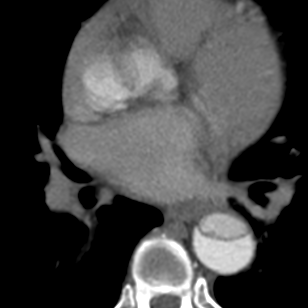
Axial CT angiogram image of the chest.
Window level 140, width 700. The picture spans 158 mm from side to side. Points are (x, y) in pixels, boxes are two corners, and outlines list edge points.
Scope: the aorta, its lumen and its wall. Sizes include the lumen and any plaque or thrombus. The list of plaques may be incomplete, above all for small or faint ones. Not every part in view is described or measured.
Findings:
Ascending aorta (81, 28)-(180, 112): dissected, with a true and a false lumen, about 42 mm wide, cut at a slant. True lumen: (145, 66), on the left side. False lumen: outline (104, 53) (111, 58) (117, 70) (123, 67) (132, 75) (139, 93) (135, 97) (126, 98) (123, 101) (124, 108) (116, 108) (113, 111) (109, 108) (102, 111) (93, 110) (82, 97) (81, 69) (87, 65) (83, 59) (88, 60) (91, 56) (95, 58), on the right posterior side, near 280 HU. Non-calcified wall material: (118, 42), on the anterior side, near 60 HU.
Descending aorta (193, 209)-(253, 273): dissected, with a true and a false lumen, about 30 mm wide, cut at a slant. True lumen: outline (213, 212) (229, 214) (240, 220) (246, 226) (247, 232) (239, 238) (230, 240) (209, 238) (206, 232) (204, 234) (201, 232) (200, 221), along the anterior wall, about 270 HU. False lumen: (225, 256), on the posterior side, about 370 HU. Non-calcified wall material: (224, 211), on the anterior side.
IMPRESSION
Dissection of the ascending aorta and descending aorta. The ascending aorta is involved: Stanford type A.